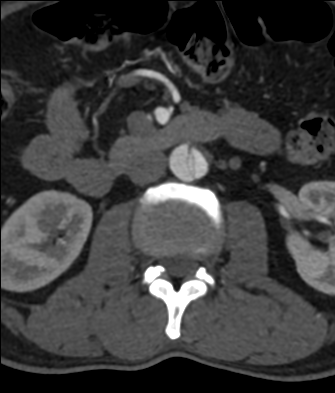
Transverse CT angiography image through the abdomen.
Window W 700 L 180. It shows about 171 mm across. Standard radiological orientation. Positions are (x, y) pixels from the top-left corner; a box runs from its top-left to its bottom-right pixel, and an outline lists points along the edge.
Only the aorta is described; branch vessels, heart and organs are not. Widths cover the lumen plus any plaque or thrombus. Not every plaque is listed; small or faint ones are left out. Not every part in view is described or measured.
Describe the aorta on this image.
Abdominal aorta: (170, 145)-(206, 180)
- finding: dissected, with a true and a false lumen
- size: measuring 20 by 17 mm
- true lumen: (196, 165), along the left wall
- false lumen: outline (180, 145) (186, 146) (188, 154) (185, 159) (185, 169) (189, 180) (182, 180) (170, 168) (170, 156), along the right wall, about 290 HU